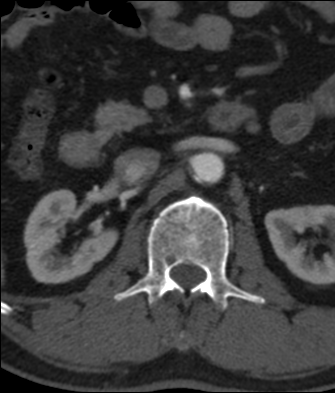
CT angiography of the abdomen, axial slice.
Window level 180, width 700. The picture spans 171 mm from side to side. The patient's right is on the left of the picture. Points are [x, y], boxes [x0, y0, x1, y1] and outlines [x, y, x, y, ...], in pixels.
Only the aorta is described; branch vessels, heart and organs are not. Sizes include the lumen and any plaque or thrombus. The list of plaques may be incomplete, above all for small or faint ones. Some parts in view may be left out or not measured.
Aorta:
Abdominal aorta outline [202, 153, 212, 153, 222, 163, 222, 173, 218, 180, 209, 185, 196, 182, 190, 172, 191, 159]: no aneurysm, dissection or stenosis, measuring 17 by 17 mm. Lumen: about 290 HU.
Impression:
No aneurysm, dissection or stenosis here.